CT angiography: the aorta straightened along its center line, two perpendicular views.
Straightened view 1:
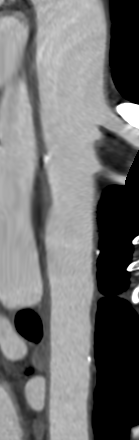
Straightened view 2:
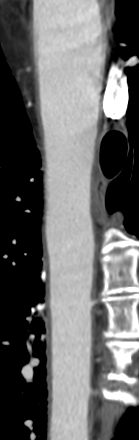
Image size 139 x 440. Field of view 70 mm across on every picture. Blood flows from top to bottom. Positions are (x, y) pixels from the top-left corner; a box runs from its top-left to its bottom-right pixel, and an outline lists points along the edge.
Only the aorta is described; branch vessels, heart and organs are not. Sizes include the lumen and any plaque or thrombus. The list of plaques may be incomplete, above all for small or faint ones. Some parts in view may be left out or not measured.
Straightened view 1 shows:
Aorta from the ascending part to the descending thoracic part (27, 0)-(108, 439): not aneurysmal, dissected or narrowed, up to about 34 mm wide on this picture. Non-calcified wall material: (49, 355); outline (91, 301) (94, 302) (94, 306) (93, 322) (90, 323) (88, 306); (91, 337). Calcified plaque: (47, 158); (89, 359).
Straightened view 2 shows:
Aorta from the ascending part to the descending thoracic part (32, 0)-(108, 439): single lumen, without aneurysm or stenosis, up to about 32 mm wide on this picture. Non-calcified wall material: (48, 306); (49, 369). Calcified plaque: (43, 274).
Summary:
No aneurysm, dissection or stenosis here. Atherosclerosis, with calcified plaque and non-calcified plaque or thrombus.